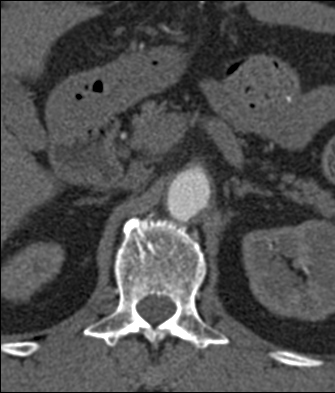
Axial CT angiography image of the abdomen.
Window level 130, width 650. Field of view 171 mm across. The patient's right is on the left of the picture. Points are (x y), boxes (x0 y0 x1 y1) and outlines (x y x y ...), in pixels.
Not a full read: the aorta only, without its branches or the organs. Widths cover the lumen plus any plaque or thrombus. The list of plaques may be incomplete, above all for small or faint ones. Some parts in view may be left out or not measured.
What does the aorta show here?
Abdominal aorta: outline (192 168 200 168 213 183 215 199 210 212 203 219 196 222 184 222 170 213 168 194 173 181 182 172)
- finding: mildly dilated
- size: 28 x 24 mm
- non-calcified plaque or thrombus: (210 203), along the left posterior wall, near 40 HU